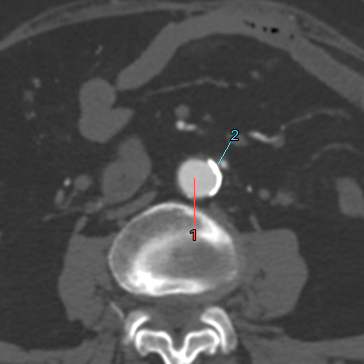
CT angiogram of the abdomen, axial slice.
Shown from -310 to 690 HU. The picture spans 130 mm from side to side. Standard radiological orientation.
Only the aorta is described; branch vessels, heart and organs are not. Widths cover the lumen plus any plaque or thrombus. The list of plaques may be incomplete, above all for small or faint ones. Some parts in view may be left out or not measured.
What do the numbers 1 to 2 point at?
1. Patent lumen of the abdominal aorta.
2. Wall calcification in the abdominal aorta.
No aneurysm, dissection or stenosis here. Atherosclerosis, with calcified plaque.